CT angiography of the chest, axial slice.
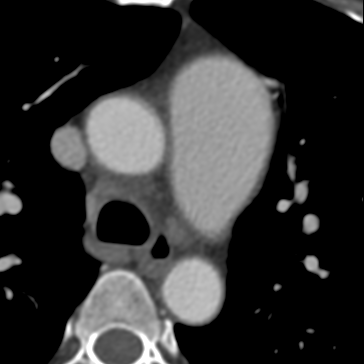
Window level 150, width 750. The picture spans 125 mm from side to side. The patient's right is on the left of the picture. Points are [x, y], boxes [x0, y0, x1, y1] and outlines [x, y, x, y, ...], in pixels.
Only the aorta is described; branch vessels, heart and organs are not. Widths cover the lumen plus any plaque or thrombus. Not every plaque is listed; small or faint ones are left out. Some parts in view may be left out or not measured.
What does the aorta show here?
Ascending aorta [90, 100, 161, 169]: unremarkable, about 22 mm wide, cut at a slant.
Descending thoracic aorta [164, 262, 217, 319]: normal, about 19 mm across.